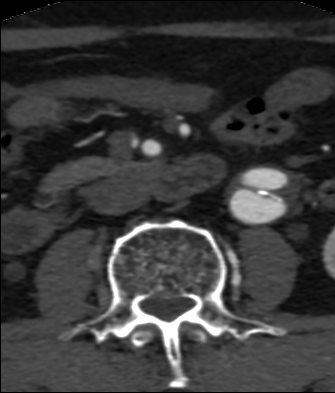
Axial CT angiogram image of the abdomen.
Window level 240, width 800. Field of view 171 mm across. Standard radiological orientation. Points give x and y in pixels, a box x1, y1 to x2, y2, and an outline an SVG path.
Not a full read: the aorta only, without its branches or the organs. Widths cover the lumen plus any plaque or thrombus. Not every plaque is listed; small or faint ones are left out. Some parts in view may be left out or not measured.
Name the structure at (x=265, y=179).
False lumen of the abdominal aorta.
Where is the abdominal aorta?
x1=229 y1=164 x2=294 y2=223.
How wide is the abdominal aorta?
Measuring 35 by 30 mm.
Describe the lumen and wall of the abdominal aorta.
True lumen: (x=249, y=207), along the right posterior wall. False lumen: outline M261 168L278 170L286 176V182L279 188H265L264 190L242 182V176L249 170Z, on the anterior side, near 420 HU. Non-calcified plaque or thrombus: outline M241 172L243 173L241 182L245 187L237 189L230 195L229 189L232 182Z, on the right side; outline M265 164L277 165L285 172L266 168Z, on the left anterior side; outline M288 176L294 185V198L287 209L284 199L274 193V190L282 187L287 182Z, along the left wall. Wall calcification: (x=263, y=192).
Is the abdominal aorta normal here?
Dissection.